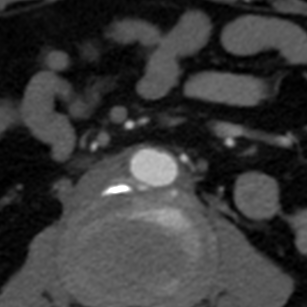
Axial CT angiography image of the abdomen.
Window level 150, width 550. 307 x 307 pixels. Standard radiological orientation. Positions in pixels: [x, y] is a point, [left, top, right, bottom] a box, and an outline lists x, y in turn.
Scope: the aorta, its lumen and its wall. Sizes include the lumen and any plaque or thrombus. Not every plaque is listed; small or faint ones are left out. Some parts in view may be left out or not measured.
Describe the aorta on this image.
Abdominal aorta outline [144, 147, 165, 152, 175, 160, 177, 176, 170, 185, 144, 188, 132, 178, 130, 159, 134, 152]: no aneurysm, dissection or stenosis. Lumen: about 270 HU.